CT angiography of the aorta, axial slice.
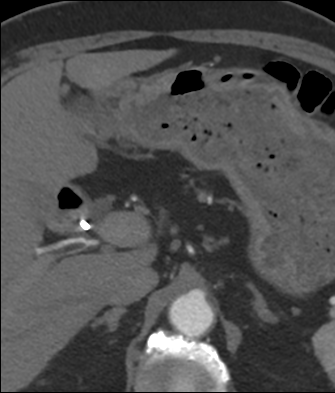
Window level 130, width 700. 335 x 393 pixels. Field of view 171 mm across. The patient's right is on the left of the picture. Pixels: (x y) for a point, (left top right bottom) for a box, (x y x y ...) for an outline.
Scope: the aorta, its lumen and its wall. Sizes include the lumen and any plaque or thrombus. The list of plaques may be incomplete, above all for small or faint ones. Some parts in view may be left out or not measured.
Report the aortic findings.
Aorta (172 295 211 334): not aneurysmal, dissected or narrowed, 21 x 20 mm.